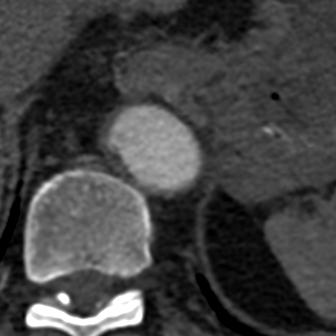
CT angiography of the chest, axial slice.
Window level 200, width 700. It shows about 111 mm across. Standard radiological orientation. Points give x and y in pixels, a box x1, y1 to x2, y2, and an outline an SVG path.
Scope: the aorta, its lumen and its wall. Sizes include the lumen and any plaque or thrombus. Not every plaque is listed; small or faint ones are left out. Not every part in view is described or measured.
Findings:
Descending thoracic aorta x1=112 y1=106 x2=198 y2=189: no aneurysm, dissection or stenosis, short axis about 23 mm (oblique cut).
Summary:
No aneurysm, dissection or stenosis here.